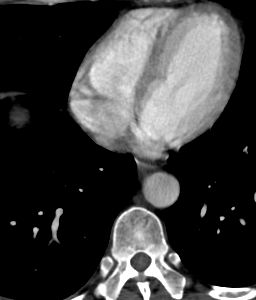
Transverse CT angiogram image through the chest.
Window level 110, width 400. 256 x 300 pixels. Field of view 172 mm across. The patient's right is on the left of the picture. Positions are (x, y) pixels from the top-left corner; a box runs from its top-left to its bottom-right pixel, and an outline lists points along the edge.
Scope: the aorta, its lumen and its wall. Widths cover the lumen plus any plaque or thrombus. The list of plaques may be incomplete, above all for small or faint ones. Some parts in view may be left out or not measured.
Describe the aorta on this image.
Descending thoracic aorta outline (155, 173) (166, 174) (172, 177) (178, 184) (178, 194) (174, 201) (168, 205) (156, 206) (145, 196) (144, 188) (146, 180): not aneurysmal, dissected or narrowed, 24 x 23 mm.